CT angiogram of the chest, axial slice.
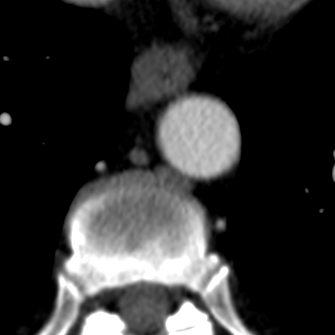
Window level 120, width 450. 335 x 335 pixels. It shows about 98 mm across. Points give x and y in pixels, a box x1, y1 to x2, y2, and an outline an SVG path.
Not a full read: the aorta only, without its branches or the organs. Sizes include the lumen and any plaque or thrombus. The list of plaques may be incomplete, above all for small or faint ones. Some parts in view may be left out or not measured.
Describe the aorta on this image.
Descending thoracic aorta x1=162 y1=99 x2=237 y2=174: no aneurysm, dissection or stenosis, 23 x 22 mm. Patent lumen: near 220 HU.